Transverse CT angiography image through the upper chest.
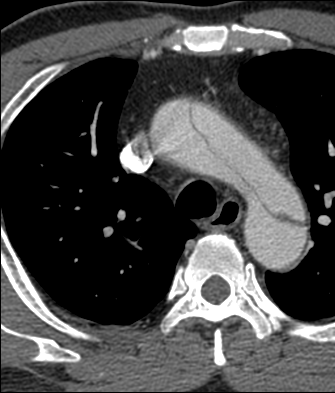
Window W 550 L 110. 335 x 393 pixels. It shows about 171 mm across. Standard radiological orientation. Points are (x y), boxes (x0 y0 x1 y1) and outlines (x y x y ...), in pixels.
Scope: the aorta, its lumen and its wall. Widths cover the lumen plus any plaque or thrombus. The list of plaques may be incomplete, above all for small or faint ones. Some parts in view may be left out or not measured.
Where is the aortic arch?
Outline (178 100 201 102 214 110 244 138 254 144 294 189 303 210 306 239 299 254 287 265 280 268 268 268 250 252 245 236 245 220 248 216 249 203 243 192 219 177 194 171 152 151 155 115 168 102).
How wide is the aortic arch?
Cut lengthwise, about 32 mm wide.
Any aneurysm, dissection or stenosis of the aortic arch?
Dissected, with a true and a false lumen.
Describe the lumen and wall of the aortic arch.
True lumen: (245 159), near 200 HU. False lumen: (274 242), about 200 HU.